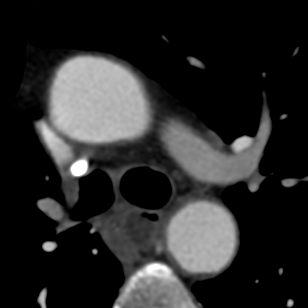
CT angiography of the chest, axial slice.
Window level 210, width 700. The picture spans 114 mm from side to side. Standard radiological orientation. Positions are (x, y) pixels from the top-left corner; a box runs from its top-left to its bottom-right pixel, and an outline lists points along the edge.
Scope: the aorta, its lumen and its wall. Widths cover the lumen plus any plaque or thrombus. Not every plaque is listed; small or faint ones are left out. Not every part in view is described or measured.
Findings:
Ascending aorta (51, 56)-(147, 141): no aneurysm, dissection or stenosis, about 32 mm wide, cut at a slant.
Descending aorta (166, 202)-(236, 277): single lumen, without aneurysm or stenosis, about 27 mm across. Contrast-filled lumen: about 330 HU.
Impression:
No aneurysm, dissection or stenosis here.